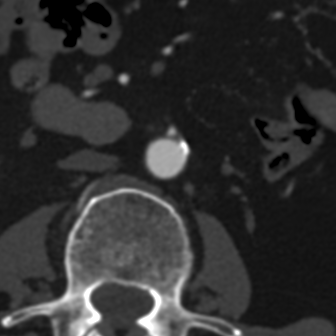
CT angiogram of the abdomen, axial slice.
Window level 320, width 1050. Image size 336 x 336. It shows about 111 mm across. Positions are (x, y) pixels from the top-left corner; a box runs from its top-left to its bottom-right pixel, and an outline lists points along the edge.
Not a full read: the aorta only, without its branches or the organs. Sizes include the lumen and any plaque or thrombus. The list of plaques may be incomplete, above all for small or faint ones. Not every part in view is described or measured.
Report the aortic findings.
Abdominal aorta (146, 136)-(189, 178): not aneurysmal, dissected or narrowed, diameter about 14 mm. Wall calcification: (183, 145), along the left anterior wall.